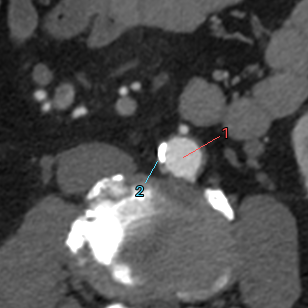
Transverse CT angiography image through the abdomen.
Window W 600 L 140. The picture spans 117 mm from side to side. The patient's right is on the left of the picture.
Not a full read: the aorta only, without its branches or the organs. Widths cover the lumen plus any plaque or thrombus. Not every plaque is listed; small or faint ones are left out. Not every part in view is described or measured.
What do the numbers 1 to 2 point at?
1. Contrast-filled lumen of the abdominal aorta.
2. Wall calcification in the abdominal aorta.
No aneurysm, dissection or stenosis here. Atherosclerosis, with aortic wall calcification.